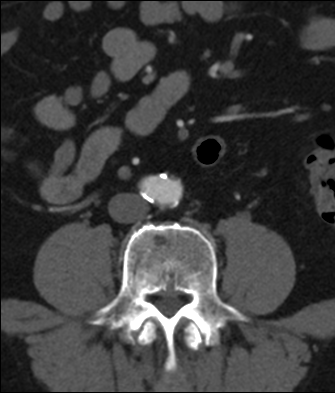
Transverse CT angiography image through the abdomen.
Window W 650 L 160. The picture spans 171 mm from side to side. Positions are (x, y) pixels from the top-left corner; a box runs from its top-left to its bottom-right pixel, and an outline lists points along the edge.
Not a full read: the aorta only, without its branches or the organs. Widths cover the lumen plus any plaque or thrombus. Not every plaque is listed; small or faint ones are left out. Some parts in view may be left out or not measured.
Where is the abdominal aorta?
(140, 174)-(181, 207).
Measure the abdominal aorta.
About 17 mm wide, cut at a slant.
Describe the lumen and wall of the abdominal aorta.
Patent lumen: (164, 190). Calcified plaque: (149, 199), along the right posterior wall; (163, 176), along the anterior wall.
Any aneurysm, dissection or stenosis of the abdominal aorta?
Single lumen, without aneurysm or stenosis.